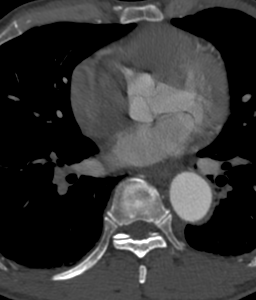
Transverse CT angiography image through the chest.
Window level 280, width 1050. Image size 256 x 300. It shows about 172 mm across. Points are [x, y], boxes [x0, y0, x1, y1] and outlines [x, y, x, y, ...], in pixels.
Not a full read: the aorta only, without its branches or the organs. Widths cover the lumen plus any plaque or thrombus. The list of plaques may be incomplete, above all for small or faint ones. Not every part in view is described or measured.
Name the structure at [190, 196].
Lumen of the descending thoracic aorta.
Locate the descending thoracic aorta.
[171, 173, 210, 219].
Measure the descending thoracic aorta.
Diameter about 29 mm.
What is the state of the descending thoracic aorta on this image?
Single lumen, without aneurysm or stenosis.
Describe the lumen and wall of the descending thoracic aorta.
Lumen: near 440 HU.